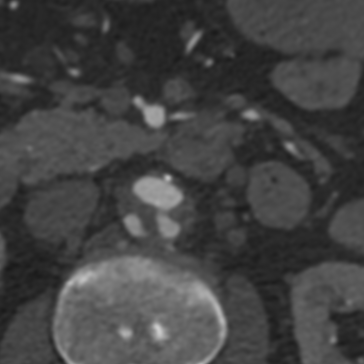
Transverse CT angiogram image through the abdomen.
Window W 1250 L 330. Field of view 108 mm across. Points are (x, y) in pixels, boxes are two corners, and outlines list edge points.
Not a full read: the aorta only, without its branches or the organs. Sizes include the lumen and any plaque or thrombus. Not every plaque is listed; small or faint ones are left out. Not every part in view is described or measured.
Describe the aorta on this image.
Abdominal aorta outline (142, 173) (169, 173) (190, 192) (194, 220) (180, 238) (153, 242) (132, 235) (123, 224) (119, 196) (123, 187): dissection, with two lumens, measuring 23 by 21 mm. True lumen: (158, 194), on the anterior side, near 460 HU. False lumen: (147, 222), along the posterior wall, about 80 HU.